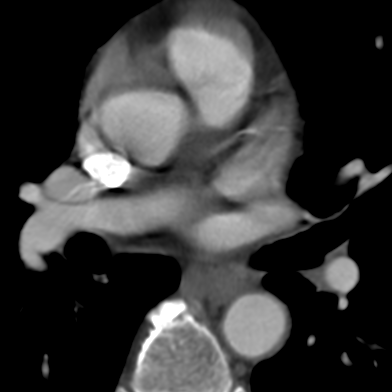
Transverse CT angiography image through the chest.
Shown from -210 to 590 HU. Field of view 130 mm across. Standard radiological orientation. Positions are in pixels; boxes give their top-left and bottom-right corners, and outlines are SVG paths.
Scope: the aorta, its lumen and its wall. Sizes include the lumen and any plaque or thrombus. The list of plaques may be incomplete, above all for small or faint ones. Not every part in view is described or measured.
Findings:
Ascending aorta x1=93 y1=71 x2=177 y2=150: not aneurysmal, dissected or narrowed, measuring 29 by 27 mm.
Descending aorta x1=223 y1=295 x2=284 y2=356: single lumen, without aneurysm or stenosis, about 21 mm across.
Conclusion:
No aneurysm, dissection or stenosis here.